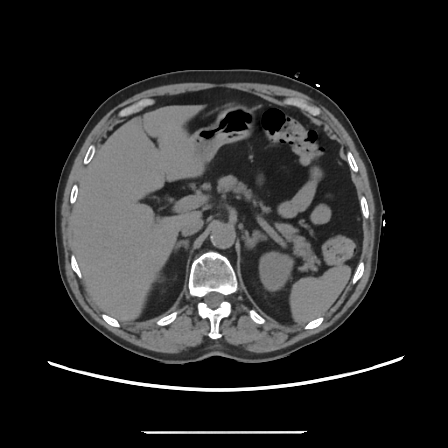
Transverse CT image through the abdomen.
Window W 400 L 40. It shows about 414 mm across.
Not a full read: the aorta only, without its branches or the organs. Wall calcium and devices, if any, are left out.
Aortic parts shown: abdominal aorta.
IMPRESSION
Non-contrast CT. The aortic blood measures about 50 HU. No aortic aneurysm.